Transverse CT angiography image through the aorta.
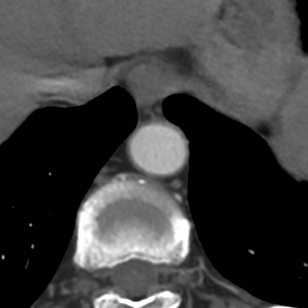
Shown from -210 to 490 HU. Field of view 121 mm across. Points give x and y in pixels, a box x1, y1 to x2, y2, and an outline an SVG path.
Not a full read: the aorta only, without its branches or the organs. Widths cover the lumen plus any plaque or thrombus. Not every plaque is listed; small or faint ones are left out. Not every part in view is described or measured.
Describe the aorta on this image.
Aorta x1=132 y1=125 x2=184 y2=172: not aneurysmal, dissected or narrowed, about 20 mm across. Patent lumen: about 280 HU.